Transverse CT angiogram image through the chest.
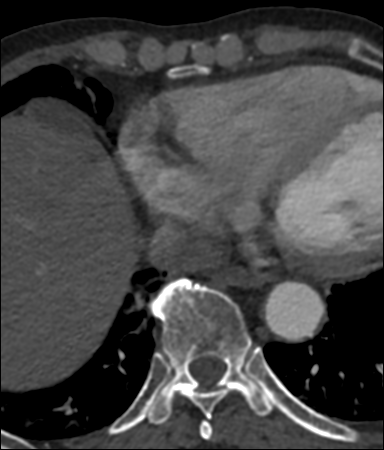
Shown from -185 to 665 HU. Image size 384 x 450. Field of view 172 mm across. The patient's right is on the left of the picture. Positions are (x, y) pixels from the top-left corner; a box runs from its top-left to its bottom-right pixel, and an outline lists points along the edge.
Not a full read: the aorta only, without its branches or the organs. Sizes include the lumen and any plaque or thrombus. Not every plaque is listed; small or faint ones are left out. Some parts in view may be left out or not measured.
Findings:
Descending aorta outline (285, 282) (306, 285) (317, 294) (323, 306) (323, 312) (315, 328) (300, 338) (282, 336) (267, 323) (266, 304) (270, 294) (278, 285): single lumen, without aneurysm or stenosis, measuring 26 by 25 mm.
Impression:
No aneurysm, dissection or stenosis here.